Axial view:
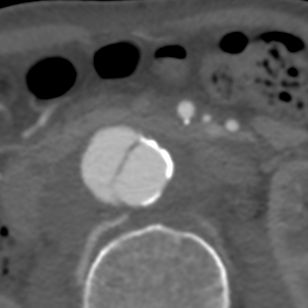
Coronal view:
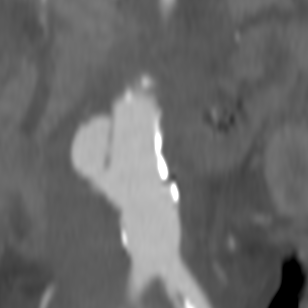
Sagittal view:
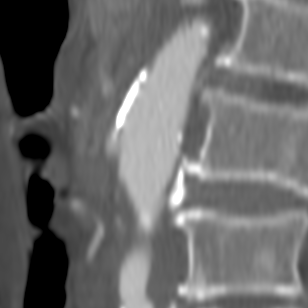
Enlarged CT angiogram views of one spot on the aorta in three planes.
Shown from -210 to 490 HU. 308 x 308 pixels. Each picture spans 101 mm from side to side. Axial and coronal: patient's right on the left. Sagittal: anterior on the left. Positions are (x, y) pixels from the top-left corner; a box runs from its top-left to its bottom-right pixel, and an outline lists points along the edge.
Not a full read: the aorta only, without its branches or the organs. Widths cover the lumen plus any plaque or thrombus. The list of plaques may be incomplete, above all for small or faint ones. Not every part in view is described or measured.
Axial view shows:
Abdominal aorta (82, 128)-(171, 204): dissection, measuring 30 by 25 mm. True lumen: (140, 174), on the left posterior side, about 290 HU. False lumen: (103, 157), on the right side, near 280 HU. Calcified plaque: (150, 200), on the left posterior side; (167, 158), on the left side.
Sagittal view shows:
Abdominal aorta (153, 21)-(209, 65): not aneurysmal, dissected or narrowed, cut off-center by this plane. Lumen: (182, 49).
Abdominal aorta (107, 66)-(198, 218): dissected, though this cut is not the best view of it, up to about 23 mm wide on this picture. False lumen: (113, 147), about 220 HU. Non-calcified wall material: (127, 205). Calcified plaque: (120, 118).
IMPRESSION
Dissection of the abdominal aorta. Aortic wall calcification.